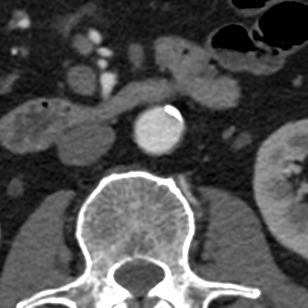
Transverse CT angiography image through the abdomen.
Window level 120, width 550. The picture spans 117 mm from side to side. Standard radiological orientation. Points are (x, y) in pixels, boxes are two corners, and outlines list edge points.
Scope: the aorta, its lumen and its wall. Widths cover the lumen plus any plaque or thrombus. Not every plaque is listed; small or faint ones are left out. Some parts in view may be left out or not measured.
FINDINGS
Abdominal aorta outline (162, 107) (173, 107) (177, 111) (180, 130) (177, 138) (165, 150) (148, 150) (139, 142) (137, 123) (148, 112): single lumen, without aneurysm or stenosis, measuring 19 by 15 mm. Lumen: about 260 HU. Calcified plaque: (171, 110), along the left anterior wall.
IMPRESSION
No aneurysm, dissection or stenosis here. Atherosclerosis, with aortic wall calcification.